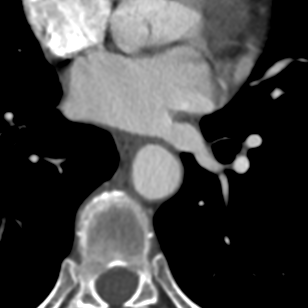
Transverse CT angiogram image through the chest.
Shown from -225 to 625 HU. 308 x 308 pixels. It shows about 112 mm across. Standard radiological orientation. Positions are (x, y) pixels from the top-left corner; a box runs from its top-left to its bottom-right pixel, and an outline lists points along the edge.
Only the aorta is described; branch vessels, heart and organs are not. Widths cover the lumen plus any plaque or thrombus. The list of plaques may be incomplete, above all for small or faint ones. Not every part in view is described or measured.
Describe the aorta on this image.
[{"segment": "descending aorta", "location": "(127, 145)-(180, 198)", "finding": "no aneurysm, dissection or stenosis", "size": "19 x 19 mm"}]